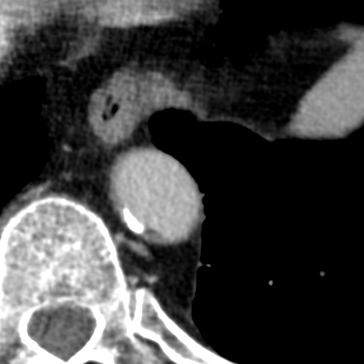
Axial CT image of the aorta.
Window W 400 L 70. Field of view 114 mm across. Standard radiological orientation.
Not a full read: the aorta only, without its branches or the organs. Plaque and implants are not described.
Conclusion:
Venous phase. The aortic blood measures about 150 HU. No significant aortic disease.